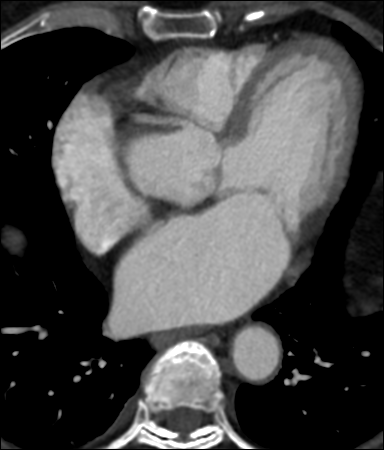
Transverse CT angiography image through the chest.
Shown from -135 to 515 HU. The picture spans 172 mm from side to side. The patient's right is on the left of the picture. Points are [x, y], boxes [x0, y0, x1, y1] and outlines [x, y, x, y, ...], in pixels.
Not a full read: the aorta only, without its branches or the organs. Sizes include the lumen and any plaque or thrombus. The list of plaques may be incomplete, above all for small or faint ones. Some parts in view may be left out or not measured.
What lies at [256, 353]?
Contrast-filled lumen of the descending thoracic aorta.
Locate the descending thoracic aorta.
Outline [250, 326, 269, 327, 281, 341, 281, 366, 278, 372, 266, 381, 250, 381, 244, 378, 236, 367, 234, 348, 237, 336].
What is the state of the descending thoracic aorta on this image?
Not aneurysmal, dissected or narrowed.
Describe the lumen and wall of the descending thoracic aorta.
Contrast-filled lumen: [256, 353]. Non-calcified wall material: [273, 373], on the left posterior side, about 60 HU.
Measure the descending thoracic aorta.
26 x 21 mm.